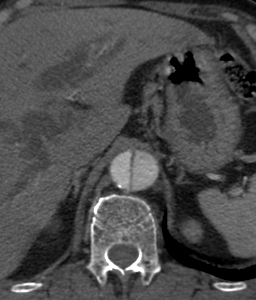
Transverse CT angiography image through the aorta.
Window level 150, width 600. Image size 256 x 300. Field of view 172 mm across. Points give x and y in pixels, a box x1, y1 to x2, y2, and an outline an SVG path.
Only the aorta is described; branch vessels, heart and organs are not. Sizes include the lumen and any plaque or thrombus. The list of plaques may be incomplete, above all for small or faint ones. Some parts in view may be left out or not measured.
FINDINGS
Aorta x1=111 y1=153 x2=158 y2=188: dissection, short axis about 24 mm (oblique cut). True lumen: (x=120, y=169), on the right side, about 230 HU. False lumen: outline M137 153L144 154L145 156L148 154L156 162V177L151 183L141 188H133L132 182L134 173L133 168L135 166L134 159Z, along the left wall, near 200 HU. Wall calcification: (x=119, y=186), along the right posterior wall.
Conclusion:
Dissection of the aorta. Calcified plaque.